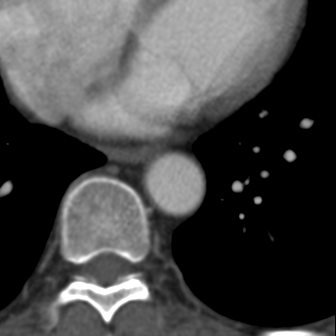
CT angiogram of the chest, axial slice.
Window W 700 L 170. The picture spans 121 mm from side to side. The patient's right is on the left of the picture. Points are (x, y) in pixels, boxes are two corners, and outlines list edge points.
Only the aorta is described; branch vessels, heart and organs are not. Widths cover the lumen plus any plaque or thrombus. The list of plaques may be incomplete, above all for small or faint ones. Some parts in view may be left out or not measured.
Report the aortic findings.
[{"segment": "descending thoracic aorta", "location": "(143, 152)-(201, 212)", "finding": "not aneurysmal, dissected or narrowed", "size": "23 x 21 mm"}]